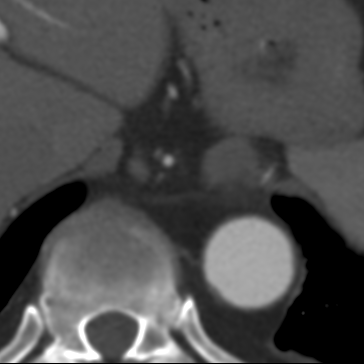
Axial CT angiogram image of the aorta.
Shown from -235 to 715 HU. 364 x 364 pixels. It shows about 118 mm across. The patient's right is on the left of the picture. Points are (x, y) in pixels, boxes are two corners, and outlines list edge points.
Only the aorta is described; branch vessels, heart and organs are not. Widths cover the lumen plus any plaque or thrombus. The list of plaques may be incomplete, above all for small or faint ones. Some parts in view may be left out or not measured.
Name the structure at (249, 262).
Patent lumen of the aorta.
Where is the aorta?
(203, 216)-(293, 307).
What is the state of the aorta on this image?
Wider than usual; no dissection or stenosis.
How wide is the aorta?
30 x 29 mm.
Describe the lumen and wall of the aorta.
Patent lumen: near 390 HU.